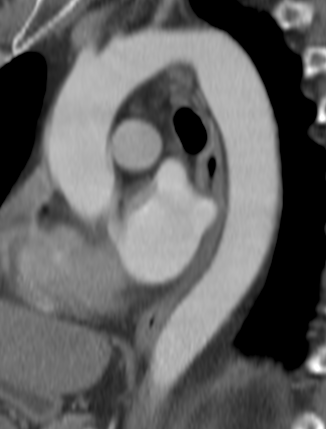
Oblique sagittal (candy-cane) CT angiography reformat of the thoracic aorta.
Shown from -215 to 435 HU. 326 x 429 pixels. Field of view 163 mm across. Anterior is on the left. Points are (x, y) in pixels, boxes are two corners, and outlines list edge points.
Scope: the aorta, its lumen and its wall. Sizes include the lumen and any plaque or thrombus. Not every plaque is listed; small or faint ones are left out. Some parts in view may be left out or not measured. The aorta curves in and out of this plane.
Findings:
Aorta from the ascending part to the descending thoracic part (49, 31)-(278, 387): not aneurysmal, dissected or narrowed, up to about 28 mm wide on this picture.
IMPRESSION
No aneurysm, dissection or stenosis here.